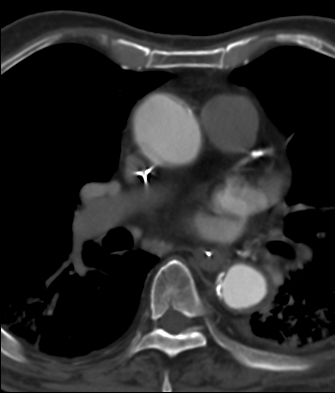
Transverse CT angiogram image through the chest.
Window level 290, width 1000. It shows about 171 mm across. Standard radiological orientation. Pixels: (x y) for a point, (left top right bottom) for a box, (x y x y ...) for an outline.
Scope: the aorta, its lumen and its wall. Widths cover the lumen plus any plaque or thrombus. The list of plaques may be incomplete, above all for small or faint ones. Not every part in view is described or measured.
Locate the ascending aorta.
(134 93 199 164).
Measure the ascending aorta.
Short axis about 33 mm (oblique cut).
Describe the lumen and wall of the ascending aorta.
Lumen: about 380 HU.
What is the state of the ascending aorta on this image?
Single lumen, without aneurysm or stenosis.
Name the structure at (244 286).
Lumen of the descending thoracic aorta.
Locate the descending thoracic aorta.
(215 261 271 313).
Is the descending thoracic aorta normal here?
Not aneurysmal, dissected or narrowed.
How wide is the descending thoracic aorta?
Measuring 29 by 27 mm.
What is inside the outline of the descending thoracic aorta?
Lumen: outline (239 263 252 267 262 275 265 279 266 291 257 303 248 307 234 308 229 307 225 303 224 297 220 295 222 288 225 287 223 283 222 285 219 283 224 281 229 269). Non-calcified plaque or thrombus: outline (245 261 260 265 268 273 271 281 271 293 268 301 260 309 251 313 240 313 238 310 257 304 265 296 267 284 263 275 252 266 244 264), along the left wall, near 60 HU. Wall calcification: (218 288), along the right wall.